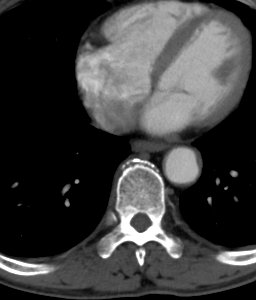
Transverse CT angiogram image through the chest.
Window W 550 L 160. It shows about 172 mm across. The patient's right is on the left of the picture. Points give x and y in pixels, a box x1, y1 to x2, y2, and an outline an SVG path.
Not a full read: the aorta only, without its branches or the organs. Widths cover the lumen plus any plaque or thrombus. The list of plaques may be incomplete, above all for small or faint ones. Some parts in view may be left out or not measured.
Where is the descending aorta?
Outline M179 145L193 148L199 154L202 162L199 176L193 182L185 185L171 182L165 176L162 168L165 154L171 148Z.
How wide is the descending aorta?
27 x 27 mm.
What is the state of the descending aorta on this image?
Single lumen, without aneurysm or stenosis.
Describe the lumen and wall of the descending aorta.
Patent lumen: (x=181, y=166), about 260 HU. Non-calcified plaque or thrombus: (x=199, y=161), on the left side.